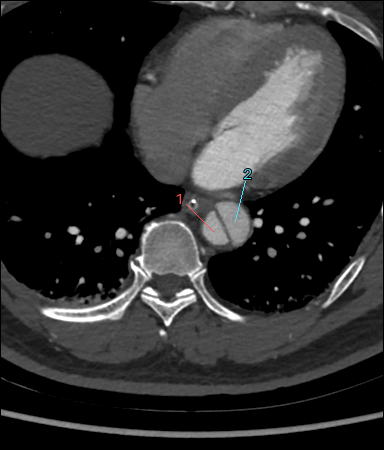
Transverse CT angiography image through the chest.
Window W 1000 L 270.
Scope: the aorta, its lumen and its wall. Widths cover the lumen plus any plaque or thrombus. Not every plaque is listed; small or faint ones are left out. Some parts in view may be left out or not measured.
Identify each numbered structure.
1. True lumen of the descending thoracic aorta.
2. False lumen of the descending thoracic aorta.
Dissection of the descending thoracic aorta.